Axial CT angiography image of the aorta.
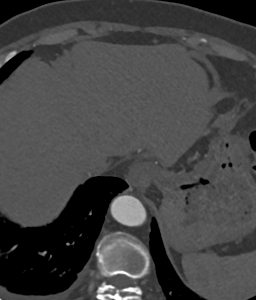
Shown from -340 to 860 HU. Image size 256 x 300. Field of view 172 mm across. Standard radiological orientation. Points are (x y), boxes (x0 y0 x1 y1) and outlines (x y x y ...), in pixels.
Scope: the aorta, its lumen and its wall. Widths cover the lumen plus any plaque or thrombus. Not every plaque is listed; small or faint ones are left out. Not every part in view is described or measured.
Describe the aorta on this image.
Aorta: (112 196 144 225)
- finding: single lumen, without aneurysm or stenosis
- size: measuring 24 by 19 mm